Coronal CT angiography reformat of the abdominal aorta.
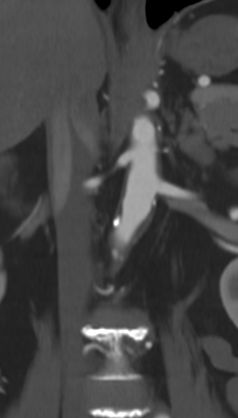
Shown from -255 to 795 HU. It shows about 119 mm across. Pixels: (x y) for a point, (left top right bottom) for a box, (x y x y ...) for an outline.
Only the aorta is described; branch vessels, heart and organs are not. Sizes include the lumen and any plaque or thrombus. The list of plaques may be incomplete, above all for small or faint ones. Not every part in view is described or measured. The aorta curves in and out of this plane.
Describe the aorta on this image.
[{"segment": "abdominal aorta", "location": "outline (138 116 146 116 158 128 154 135 155 170 162 183 148 213 152 216 147 226 138 226 129 241 118 245 112 223 123 210 131 168 127 151 133 143 132 129)", "finding": "single lumen, without aneurysm or stenosis", "size": "up to about 16 mm wide on this picture", "non-calcified wall material": "(144 223), near 50 HU", "wall calcification": "(116 222)"}]